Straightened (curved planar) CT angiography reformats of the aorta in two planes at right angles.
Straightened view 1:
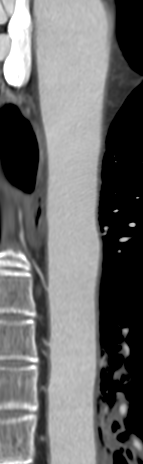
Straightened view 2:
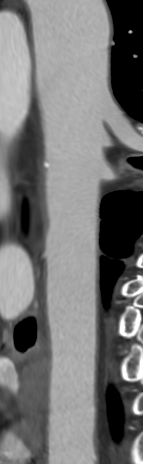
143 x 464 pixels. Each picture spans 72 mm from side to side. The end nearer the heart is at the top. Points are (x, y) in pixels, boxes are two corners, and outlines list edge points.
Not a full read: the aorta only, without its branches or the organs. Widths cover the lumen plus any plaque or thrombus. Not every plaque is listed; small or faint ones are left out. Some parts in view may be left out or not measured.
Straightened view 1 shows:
Aorta from the ascending part to the descending thoracic part (34, 0)-(109, 463): slightly wide in the ascending part (borderline), with no dissection or stenosis, up to about 36 mm wide on this picture.
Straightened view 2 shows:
Aorta from the ascending part to the descending thoracic part (26, 0)-(118, 463): borderline in width in the ascending part, below aneurysm size; no dissection or stenosis, greatest width here about 37 mm.
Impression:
Borderline calibre of the ascending aorta.